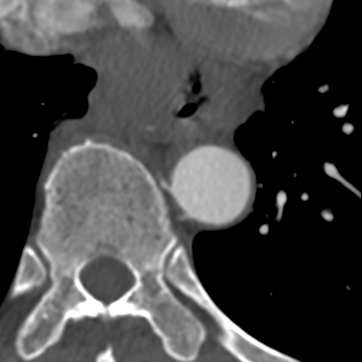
Axial CT angiography image of the chest.
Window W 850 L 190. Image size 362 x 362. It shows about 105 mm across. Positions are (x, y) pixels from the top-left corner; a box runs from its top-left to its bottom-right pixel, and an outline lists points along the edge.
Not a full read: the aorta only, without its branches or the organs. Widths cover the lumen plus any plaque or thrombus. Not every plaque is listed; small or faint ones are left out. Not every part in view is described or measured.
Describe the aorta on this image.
[{"segment": "descending thoracic aorta", "location": "outline (200, 146) (230, 151) (253, 170) (249, 209) (231, 224) (209, 224) (188, 217) (171, 193) (171, 177) (178, 161)", "finding": "not aneurysmal, dissected or narrowed", "size": "diameter about 24 mm", "patent lumen": "near 370 HU"}]